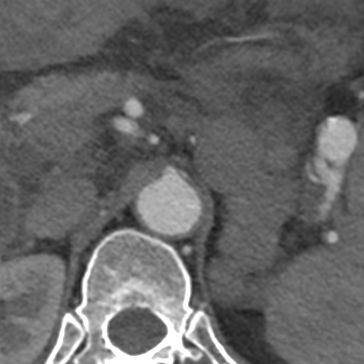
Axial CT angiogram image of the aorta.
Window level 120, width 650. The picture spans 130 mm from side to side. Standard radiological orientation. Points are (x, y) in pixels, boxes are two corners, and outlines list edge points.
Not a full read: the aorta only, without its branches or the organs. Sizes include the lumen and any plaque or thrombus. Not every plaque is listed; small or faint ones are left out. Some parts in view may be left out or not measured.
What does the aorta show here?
[{"segment": "aorta", "location": "(139, 173)-(200, 234)", "finding": "single lumen, without aneurysm or stenosis", "size": "measuring 22 by 20 mm", "lumen": "about 240 HU"}]